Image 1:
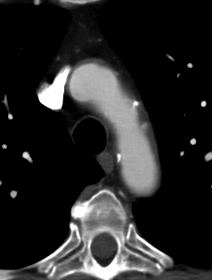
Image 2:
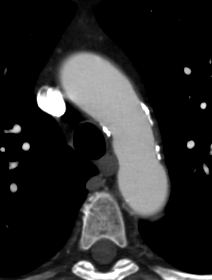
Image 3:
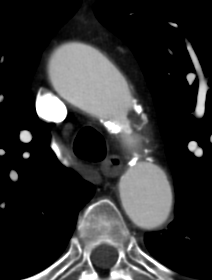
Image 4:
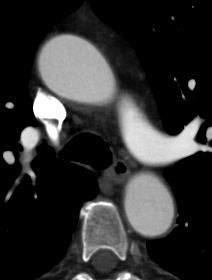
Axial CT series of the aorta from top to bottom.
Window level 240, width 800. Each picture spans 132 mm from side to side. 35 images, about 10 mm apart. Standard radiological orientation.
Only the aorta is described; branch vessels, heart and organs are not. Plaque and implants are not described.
Images 1-4 pass through the ascending aorta, aortic arch and descending thoracic aorta.
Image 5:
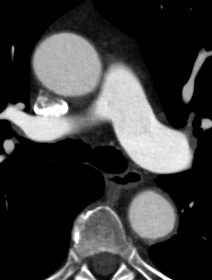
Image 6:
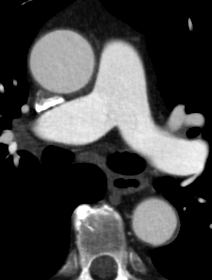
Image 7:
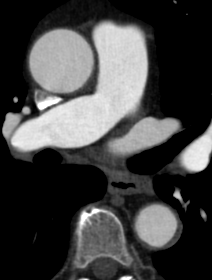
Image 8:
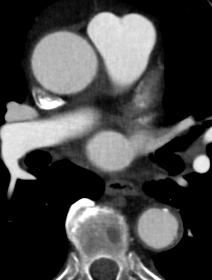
Images 5 to 8: ascending aorta and descending thoracic aorta.
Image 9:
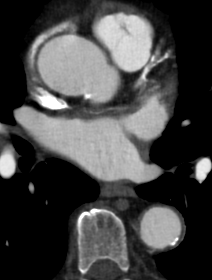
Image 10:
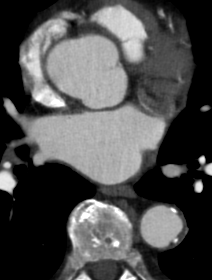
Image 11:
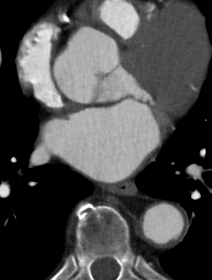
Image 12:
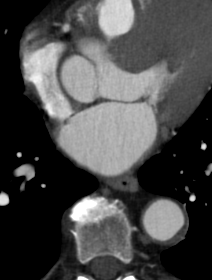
Images 9 to 12: ascending aorta and descending thoracic aorta.
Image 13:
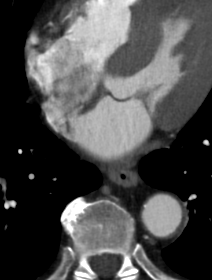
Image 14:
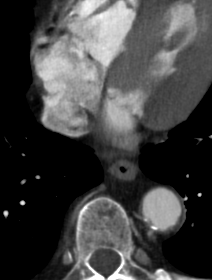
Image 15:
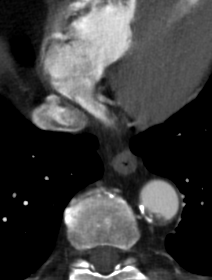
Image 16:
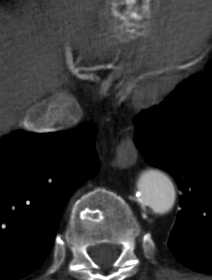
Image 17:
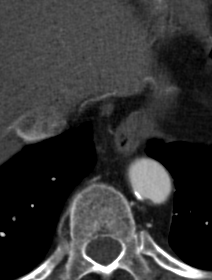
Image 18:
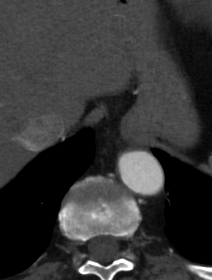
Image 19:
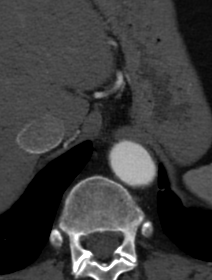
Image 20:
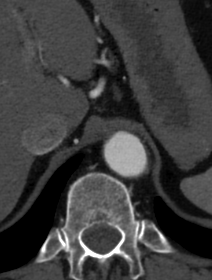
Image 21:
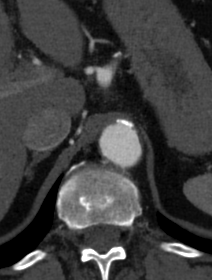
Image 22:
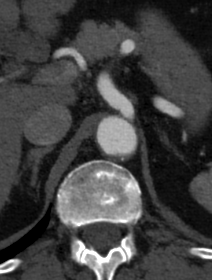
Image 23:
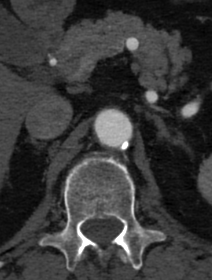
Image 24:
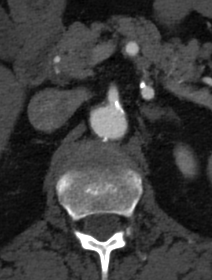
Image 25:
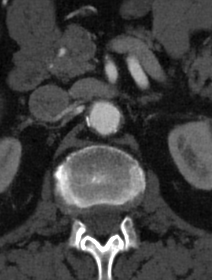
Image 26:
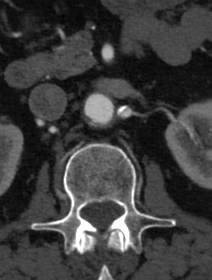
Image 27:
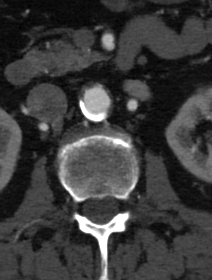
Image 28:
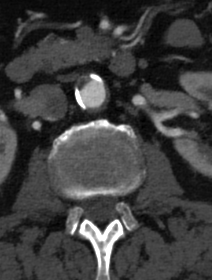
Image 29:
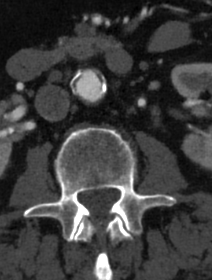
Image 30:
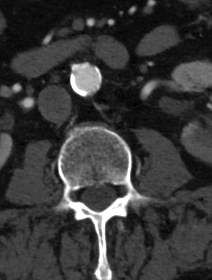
Images 26-30 pass through the abdominal aorta.
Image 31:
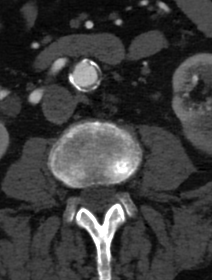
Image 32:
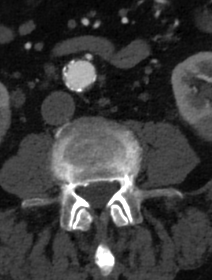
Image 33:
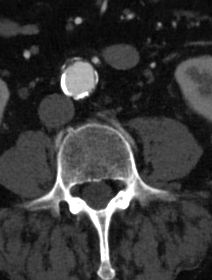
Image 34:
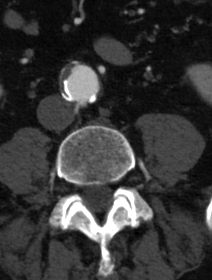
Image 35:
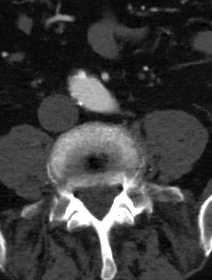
Images 31-35 pass through the abdominal aorta and aortic bifurcation.
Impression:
Arterial phase. Attenuation in the aorta is near 390 HU. Aorta of a patient over 70, with age-related change at most.